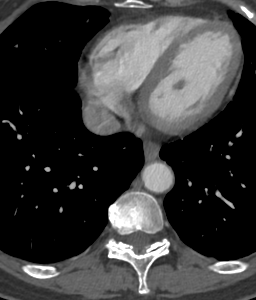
Axial CT angiogram image of the aorta.
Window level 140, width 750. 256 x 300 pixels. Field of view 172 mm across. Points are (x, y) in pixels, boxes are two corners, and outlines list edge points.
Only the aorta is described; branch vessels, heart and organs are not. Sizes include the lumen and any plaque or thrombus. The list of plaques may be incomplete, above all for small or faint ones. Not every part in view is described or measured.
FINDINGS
Aorta outline (154, 164) (163, 165) (170, 174) (170, 183) (162, 190) (150, 189) (145, 184) (145, 169): single lumen, without aneurysm or stenosis, measuring 19 by 18 mm. Lumen: near 290 HU.
IMPRESSION
No aneurysm, dissection or stenosis here.